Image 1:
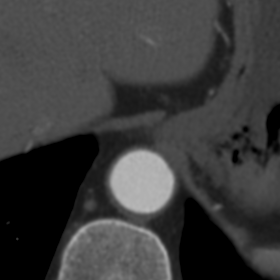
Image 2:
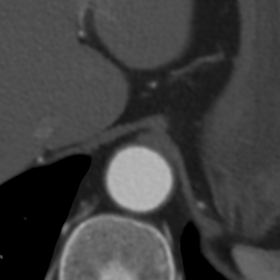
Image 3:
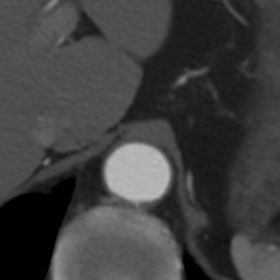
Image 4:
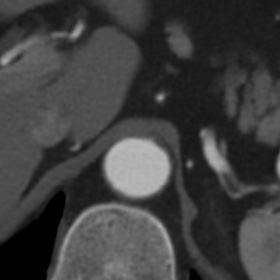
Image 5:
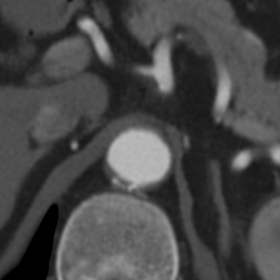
CT angiogram of the aorta, axial stack going downward.
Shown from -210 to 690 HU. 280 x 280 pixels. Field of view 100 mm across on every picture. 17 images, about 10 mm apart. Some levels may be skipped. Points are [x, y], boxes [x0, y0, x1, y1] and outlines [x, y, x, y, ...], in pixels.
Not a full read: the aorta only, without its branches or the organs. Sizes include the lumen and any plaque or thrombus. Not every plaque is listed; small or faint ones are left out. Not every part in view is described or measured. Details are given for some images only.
Image 5. Aorta outline [129, 129, 152, 131, 171, 152, 173, 167, 157, 184, 129, 190, 104, 172, 110, 144]: not aneurysmal, dissected or narrowed, 24 x 22 mm. Non-calcified wall material: [109, 172], on the right posterior side.
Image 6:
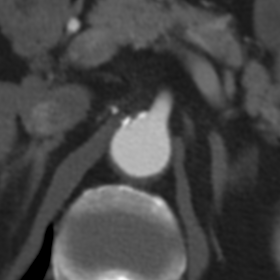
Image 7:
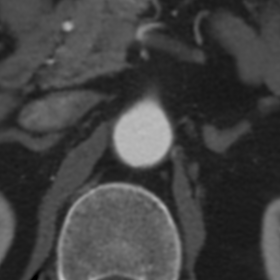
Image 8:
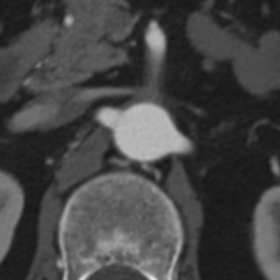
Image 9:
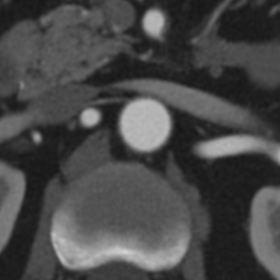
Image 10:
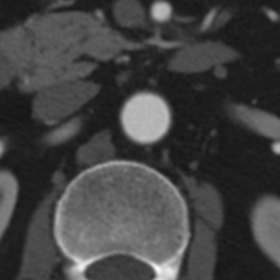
Image 6. Aorta outline [150, 112, 161, 112, 167, 118, 169, 159, 156, 180, 135, 184, 110, 167, 110, 142, 127, 116, 144, 116]: no aneurysm, dissection or stenosis, short axis about 21 mm (oblique cut). Non-calcified wall material: [141, 181], on the posterior side.
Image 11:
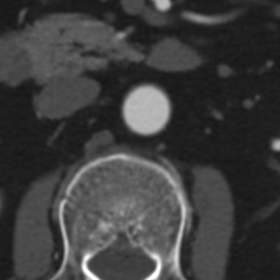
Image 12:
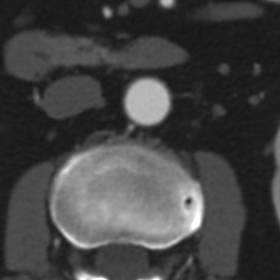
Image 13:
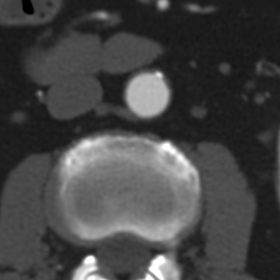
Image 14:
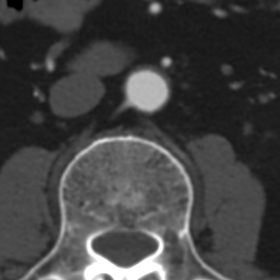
Image 13. Abdominal aorta outline [143, 72, 159, 76, 169, 90, 165, 107, 152, 116, 137, 115, 127, 103, 129, 82]: no aneurysm, dissection or stenosis, 16 x 15 mm.
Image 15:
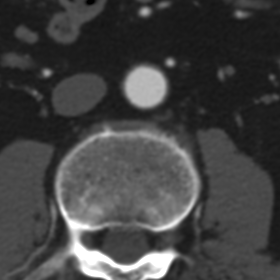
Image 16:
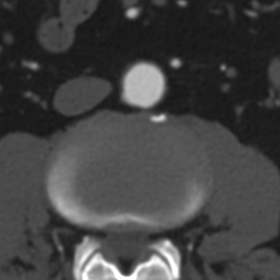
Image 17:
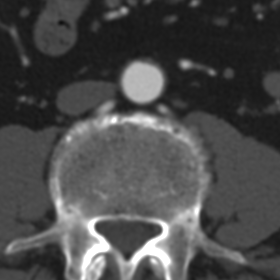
Image 16. Abdominal aorta outline [138, 63, 154, 65, 162, 73, 162, 95, 152, 105, 134, 105, 123, 95, 123, 78]: not aneurysmal, dissected or narrowed, about 15 mm across.
IMPRESSION
No aneurysm, dissection or stenosis on these images. Atherosclerosis, with non-calcified plaque or thrombus.